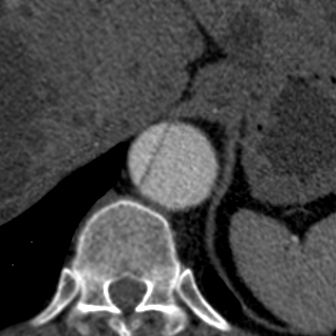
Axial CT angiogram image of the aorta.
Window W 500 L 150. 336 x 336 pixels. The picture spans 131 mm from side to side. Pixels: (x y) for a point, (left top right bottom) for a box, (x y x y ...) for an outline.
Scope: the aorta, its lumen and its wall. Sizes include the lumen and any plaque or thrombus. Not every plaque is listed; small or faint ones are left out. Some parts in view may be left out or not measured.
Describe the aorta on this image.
Aorta: (131 125 214 207)
- finding: dissection, with two lumens
- size: diameter about 33 mm
- true lumen: outline (157 125 164 125 164 128 157 145 152 146 152 156 137 183 131 170 133 146 145 132), along the right anterior wall
- false lumen: (183 169), near 200 HU